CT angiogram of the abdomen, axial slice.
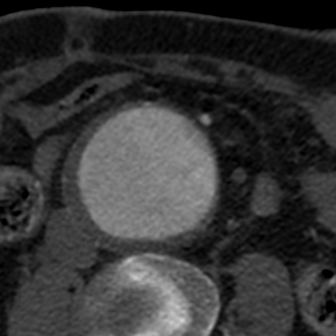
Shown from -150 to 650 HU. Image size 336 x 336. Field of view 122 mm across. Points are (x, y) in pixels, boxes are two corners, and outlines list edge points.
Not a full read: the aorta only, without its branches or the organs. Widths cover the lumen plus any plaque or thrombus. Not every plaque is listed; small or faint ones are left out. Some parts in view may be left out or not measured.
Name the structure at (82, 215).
Non-calcified wall material in the abdominal aorta.
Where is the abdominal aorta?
(67, 102)-(216, 250).
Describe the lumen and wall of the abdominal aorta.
Patent lumen: (147, 174), near 250 HU. Non-calcified wall material: (82, 215), on the right posterior side.
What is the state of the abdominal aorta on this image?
Aneurysmal.
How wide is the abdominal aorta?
Diameter about 55 mm.